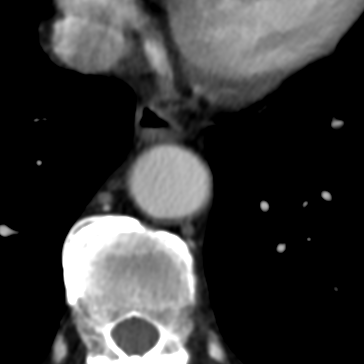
CT angiography of the aorta, axial slice.
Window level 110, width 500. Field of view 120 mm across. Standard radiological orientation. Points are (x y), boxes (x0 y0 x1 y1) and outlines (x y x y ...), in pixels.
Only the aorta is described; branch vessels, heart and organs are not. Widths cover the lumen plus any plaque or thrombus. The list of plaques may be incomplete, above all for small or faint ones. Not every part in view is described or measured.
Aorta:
Aorta outline (163 145 187 151 206 172 206 195 190 213 152 215 138 203 132 191 138 162 155 147): no aneurysm, dissection or stenosis, diameter about 24 mm. Patent lumen: about 200 HU.
IMPRESSION
No aneurysm, dissection or stenosis here.